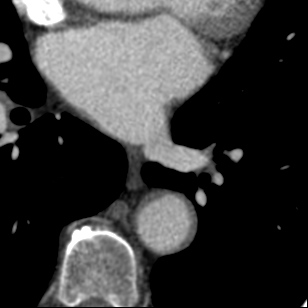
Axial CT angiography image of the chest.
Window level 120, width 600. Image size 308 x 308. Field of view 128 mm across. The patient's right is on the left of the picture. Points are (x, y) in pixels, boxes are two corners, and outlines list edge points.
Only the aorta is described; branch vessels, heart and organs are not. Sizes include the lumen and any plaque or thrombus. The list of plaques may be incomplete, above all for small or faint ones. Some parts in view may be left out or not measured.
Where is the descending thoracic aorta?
Outline (165, 197) (173, 197) (182, 202) (183, 209) (187, 212) (188, 227) (177, 244) (169, 249) (157, 249) (139, 233) (139, 217) (149, 205).
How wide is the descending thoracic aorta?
Measuring 22 by 20 mm.
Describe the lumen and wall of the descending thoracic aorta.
Patent lumen: near 210 HU.
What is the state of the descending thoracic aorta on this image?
Single lumen, without aneurysm or stenosis.